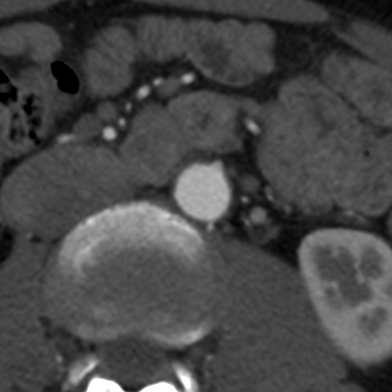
Axial CT angiography image of the abdomen.
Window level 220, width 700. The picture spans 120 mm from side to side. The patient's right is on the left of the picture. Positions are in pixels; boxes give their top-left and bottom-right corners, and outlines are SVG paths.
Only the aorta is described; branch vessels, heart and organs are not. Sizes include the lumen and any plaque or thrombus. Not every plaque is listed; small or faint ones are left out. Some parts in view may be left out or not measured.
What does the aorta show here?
Abdominal aorta outline M194 166H217L222 171L228 201L217 217H195L179 204V177Z: unremarkable, measuring 17 by 16 mm. Lumen: about 340 HU.